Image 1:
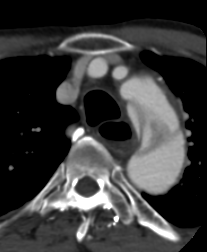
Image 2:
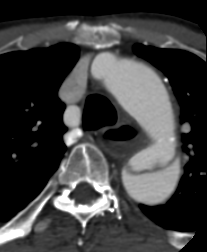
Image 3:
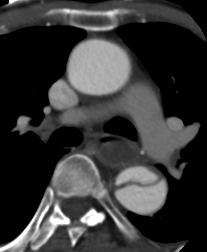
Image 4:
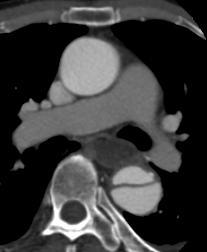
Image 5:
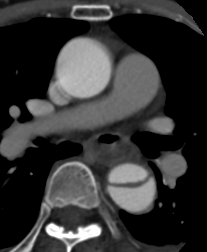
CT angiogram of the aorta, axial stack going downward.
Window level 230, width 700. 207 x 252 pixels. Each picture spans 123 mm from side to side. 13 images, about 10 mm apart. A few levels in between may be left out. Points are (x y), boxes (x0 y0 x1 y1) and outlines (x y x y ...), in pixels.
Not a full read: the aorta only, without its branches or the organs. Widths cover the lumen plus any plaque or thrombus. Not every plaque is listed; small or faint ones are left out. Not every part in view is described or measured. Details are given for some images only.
Image 1. Aortic arch (120 71 183 192): partly dissected, cut lengthwise, about 29 mm wide. True lumen: (150 99). False lumen: (156 170), near 350 HU. Non-calcified plaque or thrombus: (157 81).
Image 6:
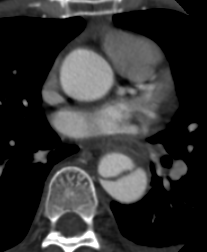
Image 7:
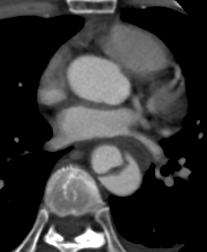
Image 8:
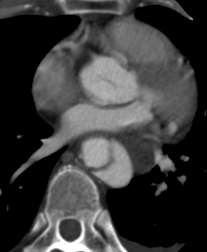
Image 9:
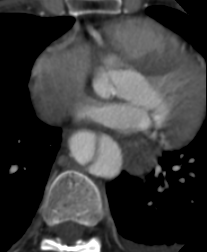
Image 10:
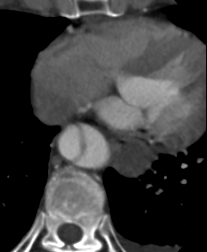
Image 6. Proximal ascending aorta (60 49 112 100): not aneurysmal, dissected or narrowed, measuring 32 by 30 mm. Descending thoracic aorta (99 154 146 201): dissection, with two lumens, measuring 32 by 24 mm. True lumen: (113 164), on the right anterior side. False lumen: (129 187), along the left posterior wall, near 330 HU.
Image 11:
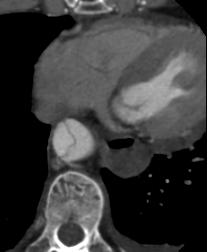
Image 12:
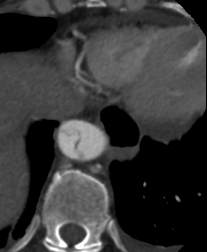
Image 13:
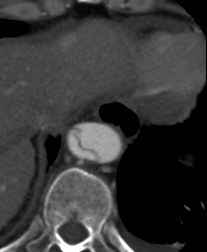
Image 12. Aorta (58 120 105 158): dissection, with two lumens, about 23 mm wide, cut at a slant. True lumen: (67 142), on the right side. False lumen: (91 142), on the left side, about 340 HU.
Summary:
Dissection of the aortic arch and descending thoracic aorta, seen from images 1 to 13, widest on image 4 (short axis about 30 mm). Borderline calibre of the ascending aorta, seen from images 3 to 4. Stanford type B dissection, since the ascending aorta is not involved.